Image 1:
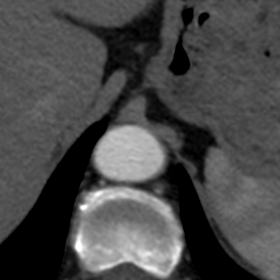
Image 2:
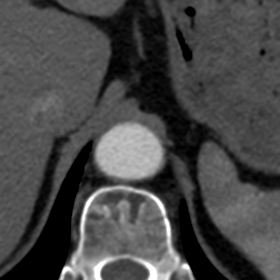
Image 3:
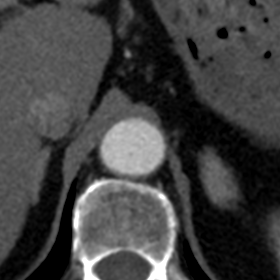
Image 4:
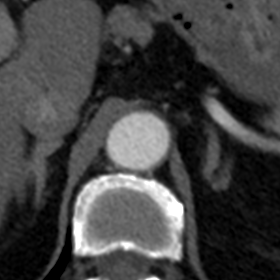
Axial CT angiography series of the aorta from top to bottom.
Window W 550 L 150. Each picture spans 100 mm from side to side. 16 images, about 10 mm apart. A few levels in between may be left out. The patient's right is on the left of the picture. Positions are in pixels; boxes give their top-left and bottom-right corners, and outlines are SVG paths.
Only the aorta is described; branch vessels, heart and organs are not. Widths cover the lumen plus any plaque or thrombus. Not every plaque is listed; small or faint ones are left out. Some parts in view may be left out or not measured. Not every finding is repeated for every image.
Image 2. Aorta x1=96 y1=123 x2=162 y2=178: single lumen, without aneurysm or stenosis, 24 x 20 mm.
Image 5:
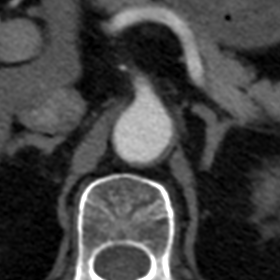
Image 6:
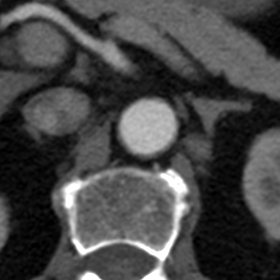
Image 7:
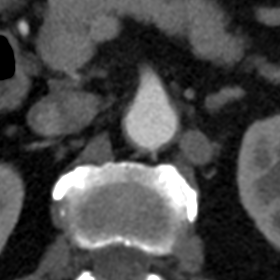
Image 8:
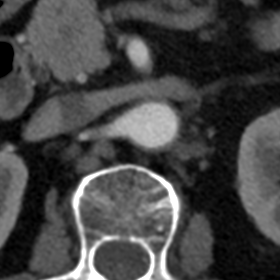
Image 6. Aorta x1=120 y1=101 x2=176 y2=154: not aneurysmal, dissected or narrowed, measuring 21 by 19 mm.
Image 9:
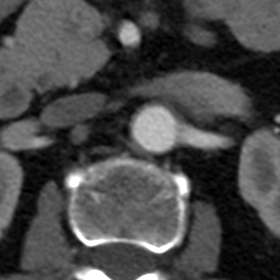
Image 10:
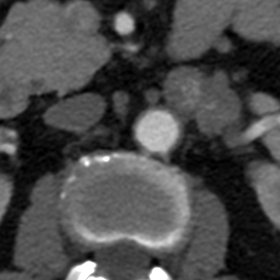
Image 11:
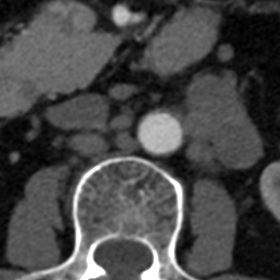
Image 9. Abdominal aorta x1=133 y1=106 x2=181 y2=150: no aneurysm, dissection or stenosis, diameter about 17 mm.
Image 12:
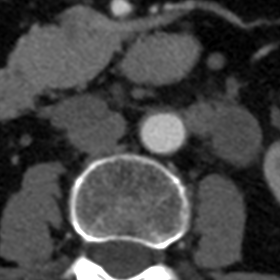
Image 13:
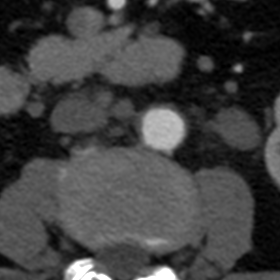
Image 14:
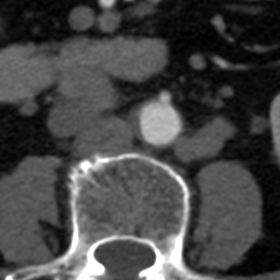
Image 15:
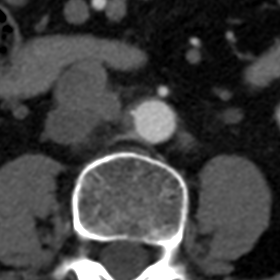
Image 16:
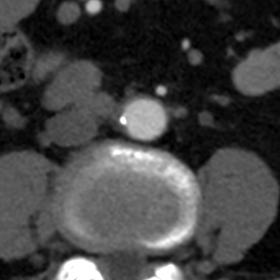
Image 16. Abdominal aorta x1=118 y1=99 x2=164 y2=139: no aneurysm, dissection or stenosis, measuring 17 by 15 mm. Wall calcification: (x=123, y=120), on the right side.
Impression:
No aneurysm, dissection or stenosis on these images. Atherosclerosis, with calcified plaque.